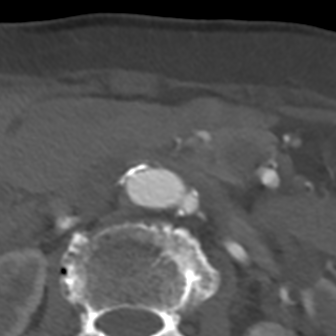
Transverse CT angiogram image through the abdomen.
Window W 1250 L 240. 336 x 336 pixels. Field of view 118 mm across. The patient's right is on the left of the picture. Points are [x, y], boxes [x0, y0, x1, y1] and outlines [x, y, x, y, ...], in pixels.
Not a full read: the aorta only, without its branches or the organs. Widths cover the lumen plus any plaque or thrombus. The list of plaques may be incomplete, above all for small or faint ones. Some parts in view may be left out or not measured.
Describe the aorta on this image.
Abdominal aorta [121, 164, 189, 207]: single lumen, without aneurysm or stenosis, seen along its length, about 13 mm in width. Wall calcification: [131, 171].